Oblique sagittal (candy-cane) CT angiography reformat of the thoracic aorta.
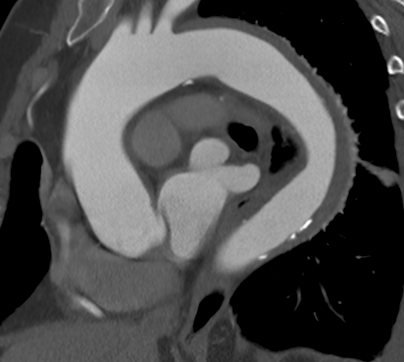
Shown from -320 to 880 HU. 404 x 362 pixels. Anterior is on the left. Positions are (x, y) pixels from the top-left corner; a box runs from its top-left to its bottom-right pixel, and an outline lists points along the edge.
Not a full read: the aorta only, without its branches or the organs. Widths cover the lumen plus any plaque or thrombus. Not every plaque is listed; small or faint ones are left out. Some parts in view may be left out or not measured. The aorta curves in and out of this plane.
Aorta:
Ascending aorta outline (106, 45) (107, 49) (113, 52) (121, 63) (127, 66) (155, 94) (132, 112) (121, 130) (121, 149) (139, 181) (74, 181) (72, 169) (65, 163) (68, 113) (73, 99) (70, 95) (72, 82) (84, 77) (89, 66): no dissection or stenosis seen, cut off-center by this plane. Non-calcified plaque or thrombus: (75, 85), near 90 HU.
Aorta from the arch to the descending thoracic part (106, 20)-(351, 269): non-enhancing thickening of the wall. Patent lumen: (229, 55). Wall thickening: outline (243, 214) (246, 217) (242, 221) (244, 222) (242, 226) (233, 233) (222, 250) (215, 250) (220, 239) (225, 237) (221, 233) (222, 230) (228, 230); outline (268, 194) (274, 196) (258, 213) (251, 218) (248, 217); outline (196, 20) (233, 20) (256, 26) (280, 38) (335, 100) (349, 141) (346, 176) (331, 213) (322, 221) (312, 214) (326, 193) (335, 159) (335, 130) (323, 105) (327, 101) (325, 96) (315, 93) (304, 76) (275, 47) (254, 35) (224, 27) (173, 33). Wall calcification: (293, 236); (307, 223).
IMPRESSION
Non-enhancing wall thickening of the aortic arch and descending aorta. Calcified and non-calcified wall material.